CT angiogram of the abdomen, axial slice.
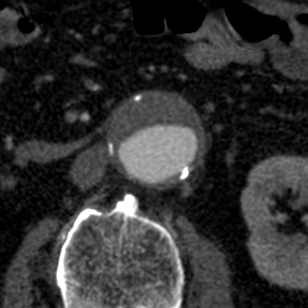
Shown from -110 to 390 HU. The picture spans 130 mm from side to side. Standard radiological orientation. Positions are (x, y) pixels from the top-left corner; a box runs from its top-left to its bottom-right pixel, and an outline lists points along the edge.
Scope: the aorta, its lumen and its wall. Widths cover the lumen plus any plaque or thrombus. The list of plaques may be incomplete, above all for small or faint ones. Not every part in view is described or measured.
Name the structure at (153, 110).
Non-calcified wall material in the abdominal aorta.
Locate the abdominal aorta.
(110, 92)-(201, 185).
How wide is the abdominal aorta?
Measuring 40 by 39 mm.
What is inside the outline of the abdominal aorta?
Patent lumen: outline (155, 125) (190, 128) (195, 135) (196, 150) (193, 159) (180, 167) (180, 172) (163, 181) (148, 183) (132, 177) (119, 159) (118, 151) (127, 138), on the posterior side, near 200 HU. Non-calcified wall material: outline (145, 92) (165, 92) (177, 96) (195, 114) (201, 130) (201, 149) (196, 161) (196, 135) (187, 126) (155, 124) (137, 130) (115, 146) (116, 138) (110, 135) (113, 117) (127, 100) (132, 97) (140, 100), along the anterior wall. Wall calcification: (185, 174), on the left posterior side.
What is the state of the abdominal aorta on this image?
Aneurysm.